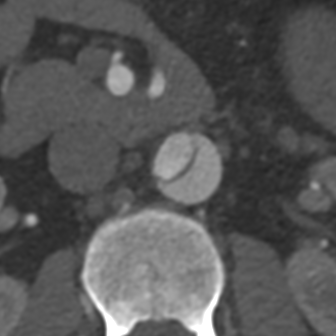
CT angiogram of the abdomen, axial slice.
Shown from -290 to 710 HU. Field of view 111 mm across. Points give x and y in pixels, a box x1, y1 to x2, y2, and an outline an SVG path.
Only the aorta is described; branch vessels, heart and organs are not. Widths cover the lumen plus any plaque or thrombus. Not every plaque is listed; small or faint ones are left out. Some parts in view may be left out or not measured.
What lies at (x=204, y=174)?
False lumen of the abdominal aorta.
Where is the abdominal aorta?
x1=154 y1=133 x2=218 y2=201.
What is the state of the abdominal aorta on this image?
Dissected, with a true and a false lumen.
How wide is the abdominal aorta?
About 22 mm across.
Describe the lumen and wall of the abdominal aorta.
True lumen: outline M176 133L191 136L186 144L188 162L173 177L163 179L154 172V161L160 146Z, on the right anterior side. False lumen: (x=204, y=174), along the left wall, about 270 HU.